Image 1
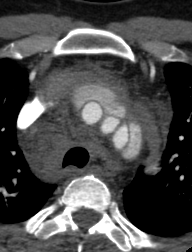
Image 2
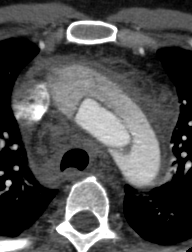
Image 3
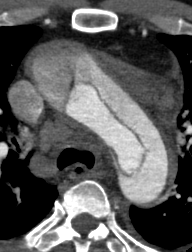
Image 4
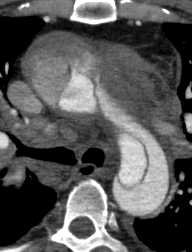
CT of the aorta, axial stack going downward.
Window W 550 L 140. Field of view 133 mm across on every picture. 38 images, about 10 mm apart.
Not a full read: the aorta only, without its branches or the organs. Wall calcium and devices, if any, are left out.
Images 1 to 4: ascending aorta, aortic arch and descending aorta.
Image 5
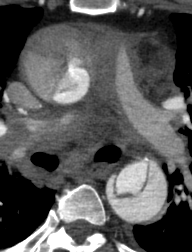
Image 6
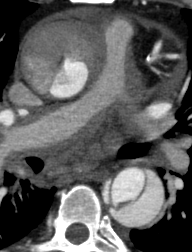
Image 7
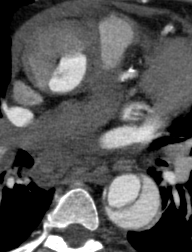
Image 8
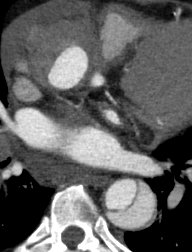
Images 5-8 pass through the ascending aorta and descending aorta.
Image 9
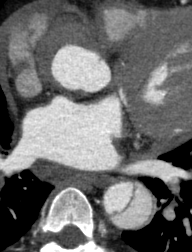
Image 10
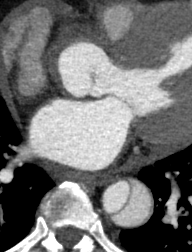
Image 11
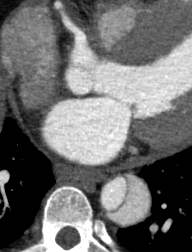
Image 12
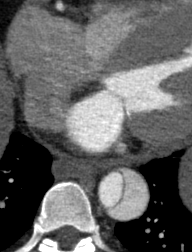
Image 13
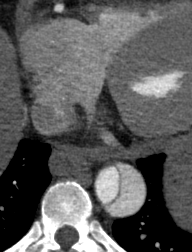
Images 9 to 13: proximal ascending aorta and descending aorta.
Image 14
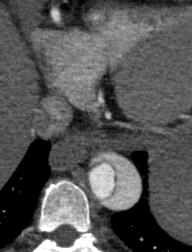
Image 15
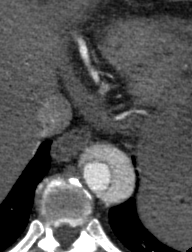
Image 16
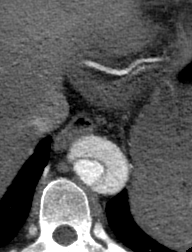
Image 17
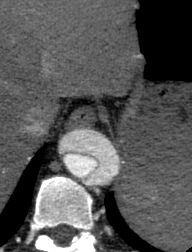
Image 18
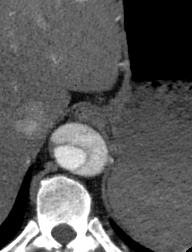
Images 14 to 18: descending aorta.
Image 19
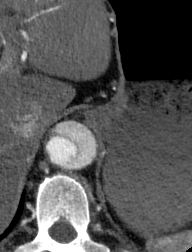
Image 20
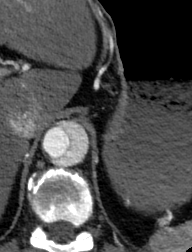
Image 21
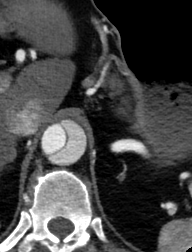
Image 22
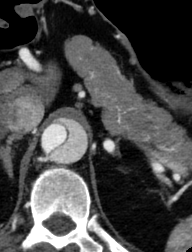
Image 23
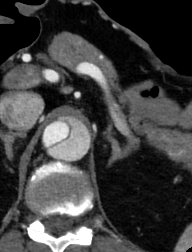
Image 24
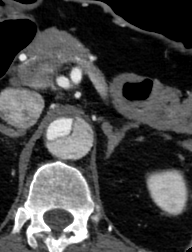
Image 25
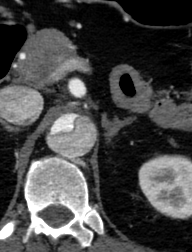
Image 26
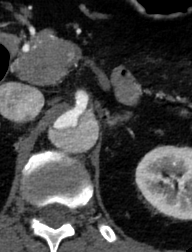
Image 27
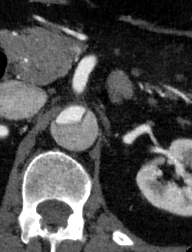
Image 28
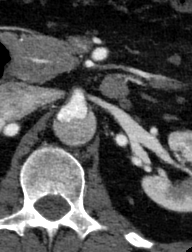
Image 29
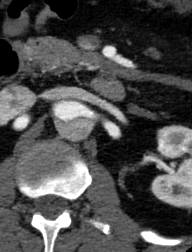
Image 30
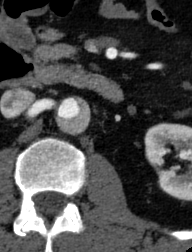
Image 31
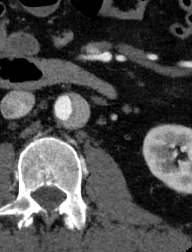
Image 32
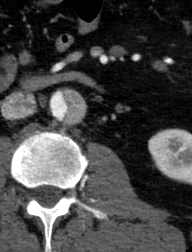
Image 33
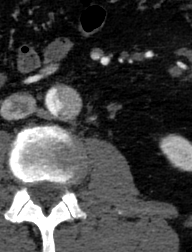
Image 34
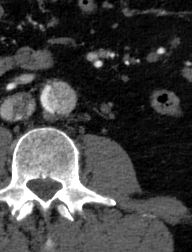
Images 32-34 pass through the abdominal aorta.
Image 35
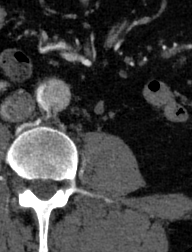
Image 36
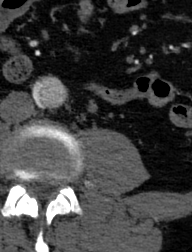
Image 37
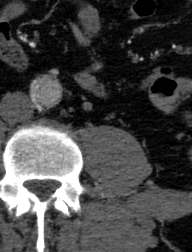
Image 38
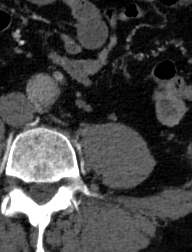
Images 35 to 38: abdominal aorta and aortic bifurcation.
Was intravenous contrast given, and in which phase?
Arterial phase.
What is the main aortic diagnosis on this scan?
Taken as a whole, the scan shows an untreated aortic dissection.